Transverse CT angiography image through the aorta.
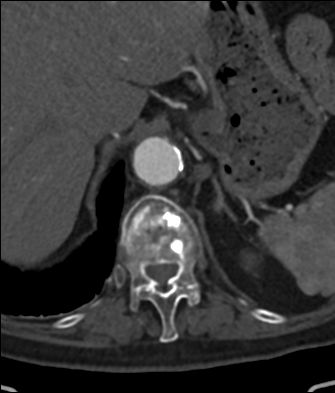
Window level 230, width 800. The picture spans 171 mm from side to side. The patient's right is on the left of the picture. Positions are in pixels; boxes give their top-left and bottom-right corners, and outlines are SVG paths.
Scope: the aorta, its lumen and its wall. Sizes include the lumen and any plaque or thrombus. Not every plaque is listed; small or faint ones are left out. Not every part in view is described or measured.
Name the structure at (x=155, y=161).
Patent lumen of the aorta.
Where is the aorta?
x1=135 y1=138 x2=182 y2=188.
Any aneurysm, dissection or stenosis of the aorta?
Not aneurysmal, dissected or narrowed.
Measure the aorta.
About 25 mm across.
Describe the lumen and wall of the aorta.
Patent lumen: about 340 HU. Non-calcified plaque or thrombus: (x=157, y=186), on the posterior side. Wall calcification: (x=180, y=168), on the left side.